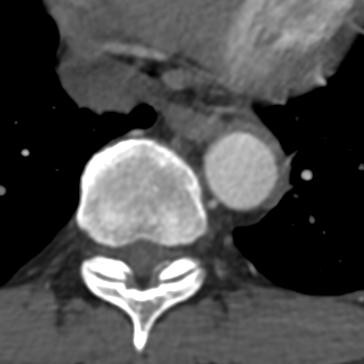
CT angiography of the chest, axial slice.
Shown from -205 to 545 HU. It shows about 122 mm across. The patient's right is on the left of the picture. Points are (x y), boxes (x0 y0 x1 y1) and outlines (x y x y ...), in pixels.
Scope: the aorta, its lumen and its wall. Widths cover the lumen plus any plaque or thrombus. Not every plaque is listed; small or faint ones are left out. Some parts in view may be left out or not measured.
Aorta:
Descending aorta (206 132 275 207): not aneurysmal, dissected or narrowed, about 24 mm across.
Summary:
No aneurysm, dissection or stenosis here.